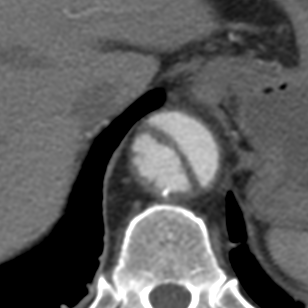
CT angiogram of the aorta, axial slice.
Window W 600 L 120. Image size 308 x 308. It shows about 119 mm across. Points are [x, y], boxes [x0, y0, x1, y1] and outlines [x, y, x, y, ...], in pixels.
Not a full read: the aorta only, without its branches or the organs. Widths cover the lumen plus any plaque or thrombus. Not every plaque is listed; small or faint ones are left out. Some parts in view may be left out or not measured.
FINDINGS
Aorta [135, 113, 217, 192]: dissected, with a true and a false lumen, measuring 32 by 30 mm. True lumen: [162, 169], on the right posterior side, about 250 HU. False lumen: [169, 124], on the anterior side, about 260 HU.
Summary:
Dissection of the aorta.